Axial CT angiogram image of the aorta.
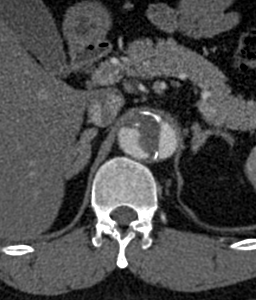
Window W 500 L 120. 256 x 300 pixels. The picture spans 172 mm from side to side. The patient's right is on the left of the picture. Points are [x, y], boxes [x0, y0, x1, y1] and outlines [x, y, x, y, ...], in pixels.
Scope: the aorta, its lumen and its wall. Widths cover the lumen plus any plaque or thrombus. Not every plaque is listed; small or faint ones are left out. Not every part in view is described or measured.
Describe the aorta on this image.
Aorta [119, 108, 176, 160]: dissected and aneurysmal, measuring 40 by 34 mm. True lumen: outline [163, 122, 167, 123, 174, 131, 176, 145, 169, 155, 160, 157, 158, 154, 161, 126], along the left wall. False lumen: outline [122, 128, 136, 130, 139, 134, 136, 143, 147, 156, 138, 158, 124, 150, 121, 146, 121, 138, 119, 136], along the right posterior wall, near 190 HU. Non-calcified wall material: outline [137, 109, 141, 109, 141, 112, 147, 116, 152, 115, 154, 122, 161, 125, 159, 147, 157, 150, 153, 149, 154, 153, 150, 160, 145, 159, 148, 154, 137, 143, 140, 135, 137, 130, 120, 126, 123, 119]; [165, 120], on the left anterior side. Wall calcification: [146, 113], along the anterior wall; [156, 155], on the posterior side.